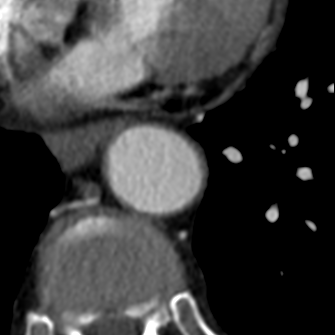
Axial CT angiography image of the chest.
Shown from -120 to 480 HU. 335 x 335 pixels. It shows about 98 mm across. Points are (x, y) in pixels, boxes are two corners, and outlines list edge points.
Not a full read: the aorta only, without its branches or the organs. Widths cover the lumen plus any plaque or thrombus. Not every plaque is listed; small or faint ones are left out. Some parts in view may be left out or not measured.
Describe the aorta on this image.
Descending aorta: outline (138, 125) (152, 125) (177, 134) (196, 153) (201, 185) (180, 209) (161, 214) (140, 212) (114, 193) (107, 174) (107, 151) (124, 130)
- finding: no aneurysm, dissection or stenosis
- size: measuring 29 by 25 mm